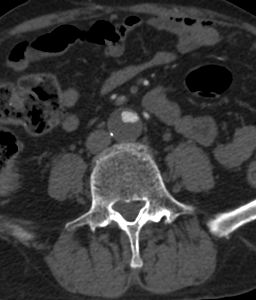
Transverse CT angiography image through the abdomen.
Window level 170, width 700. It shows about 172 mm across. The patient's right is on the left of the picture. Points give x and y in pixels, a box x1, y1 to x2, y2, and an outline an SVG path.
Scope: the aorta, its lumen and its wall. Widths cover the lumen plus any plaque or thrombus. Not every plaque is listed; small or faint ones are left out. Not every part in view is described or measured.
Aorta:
Abdominal aorta x1=108 y1=108 x2=141 y2=140: narrowed lumen (stenosis), 23 x 22 mm. Patent lumen: (x=127, y=116), on the left anterior side, 15% of the cross-section, about 310 HU. Non-calcified wall material: (x=124, y=131), around most of the circumference. Calcified plaque: (x=111, y=134), on the right posterior side.
Impression:
Stenosis of the abdominal aorta. Aortic wall calcification.